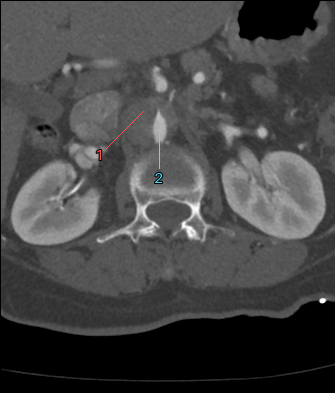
Transverse CT angiogram image through the abdomen.
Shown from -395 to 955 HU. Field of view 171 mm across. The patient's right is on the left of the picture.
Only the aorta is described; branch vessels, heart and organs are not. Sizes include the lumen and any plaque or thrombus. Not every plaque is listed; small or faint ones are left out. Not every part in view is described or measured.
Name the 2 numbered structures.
1. False lumen of the abdominal aorta.
2. True lumen of the abdominal aorta.
Dissection of the abdominal aorta.